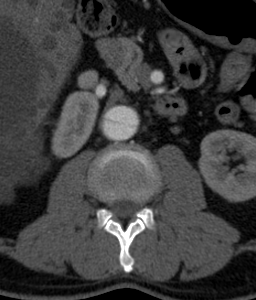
CT angiography of the abdomen, axial slice.
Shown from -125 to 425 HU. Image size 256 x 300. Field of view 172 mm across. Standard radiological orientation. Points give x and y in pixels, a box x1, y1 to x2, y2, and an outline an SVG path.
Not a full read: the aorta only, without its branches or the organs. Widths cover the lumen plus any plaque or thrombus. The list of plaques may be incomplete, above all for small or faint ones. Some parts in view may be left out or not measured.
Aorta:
Abdominal aorta x1=103 y1=106 x2=137 y2=139: dissected, with a true and a false lumen, 24 x 23 mm. True lumen: outline M118 106H125L135 112L137 119L136 125L106 124L103 122L105 119L104 115L113 107Z, on the anterior side. False lumen: (x=118, y=132), on the posterior side, about 230 HU.
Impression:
Dissection of the abdominal aorta.